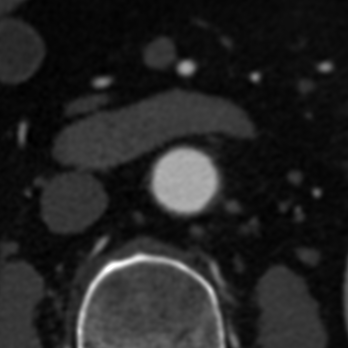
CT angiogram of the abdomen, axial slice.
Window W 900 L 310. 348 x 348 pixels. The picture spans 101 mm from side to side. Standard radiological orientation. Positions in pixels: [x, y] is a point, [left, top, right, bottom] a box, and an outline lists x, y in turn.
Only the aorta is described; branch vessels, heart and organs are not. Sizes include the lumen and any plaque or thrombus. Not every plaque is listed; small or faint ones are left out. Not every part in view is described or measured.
Findings:
Abdominal aorta [152, 147, 220, 215]: no aneurysm, dissection or stenosis, 20 x 19 mm.
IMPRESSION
No aneurysm, dissection or stenosis here.